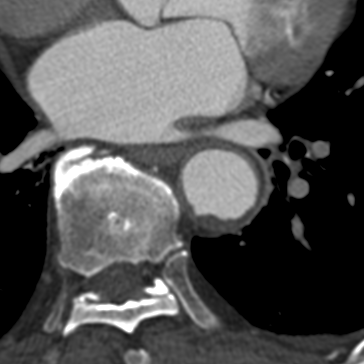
CT angiogram of the chest, axial slice.
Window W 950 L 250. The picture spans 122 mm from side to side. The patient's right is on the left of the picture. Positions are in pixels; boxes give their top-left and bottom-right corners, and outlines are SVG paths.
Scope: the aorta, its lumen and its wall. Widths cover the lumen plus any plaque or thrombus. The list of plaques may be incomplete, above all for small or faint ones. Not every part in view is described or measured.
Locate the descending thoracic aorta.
x1=179 y1=146 x2=256 y2=225.
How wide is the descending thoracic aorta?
27 x 26 mm.
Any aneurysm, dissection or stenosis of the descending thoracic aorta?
Single lumen, without aneurysm or stenosis.
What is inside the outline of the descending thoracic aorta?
Lumen: near 430 HU. Non-calcified plaque or thrombus: outline M202 214H212L223 220V224L208 225L199 220Z, on the posterior side, near 30 HU.